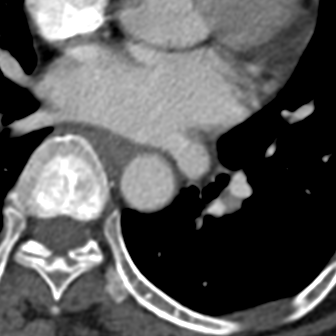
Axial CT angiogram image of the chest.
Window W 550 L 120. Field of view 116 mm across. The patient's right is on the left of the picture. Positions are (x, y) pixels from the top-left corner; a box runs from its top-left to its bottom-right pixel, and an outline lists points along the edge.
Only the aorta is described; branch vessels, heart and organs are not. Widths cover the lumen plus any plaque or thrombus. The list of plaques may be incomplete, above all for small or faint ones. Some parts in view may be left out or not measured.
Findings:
Descending aorta (121, 156)-(171, 208): no aneurysm, dissection or stenosis, 18 x 18 mm.
Summary:
No aneurysm, dissection or stenosis here.